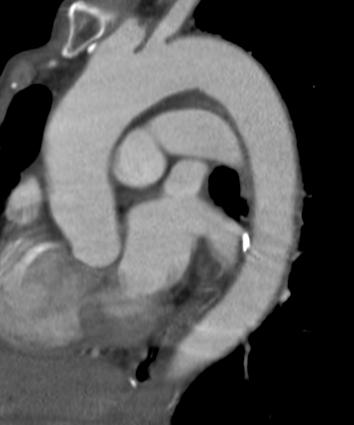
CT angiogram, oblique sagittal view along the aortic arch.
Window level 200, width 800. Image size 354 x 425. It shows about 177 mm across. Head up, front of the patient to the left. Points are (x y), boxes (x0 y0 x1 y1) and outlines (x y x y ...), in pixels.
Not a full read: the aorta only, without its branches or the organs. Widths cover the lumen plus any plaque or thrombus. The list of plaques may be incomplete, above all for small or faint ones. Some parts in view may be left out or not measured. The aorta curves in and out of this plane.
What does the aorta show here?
Aorta from the ascending part to the descending thoracic part (46 38 305 374): wider than usual in the arch, up to about 36 mm wide on this picture. Non-calcified plaque or thrombus: outline (240 141 245 142 249 151 250 167 243 159 243 148 240 146); outline (249 169 252 171 256 199 254 218 256 236 252 239 250 238 250 204 253 201 248 199); outline (292 147 299 149 302 244 294 246 296 266 287 274 286 285 281 288 281 301 271 302 280 282 287 246 291 244 292 196 296 179).